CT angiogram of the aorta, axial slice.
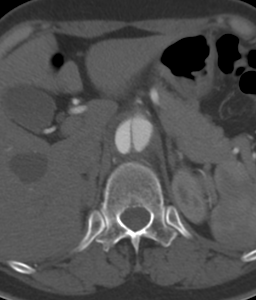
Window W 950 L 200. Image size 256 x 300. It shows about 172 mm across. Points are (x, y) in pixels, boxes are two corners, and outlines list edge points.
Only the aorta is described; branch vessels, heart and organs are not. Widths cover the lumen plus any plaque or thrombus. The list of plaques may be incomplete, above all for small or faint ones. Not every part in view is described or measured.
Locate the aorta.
(115, 116)-(151, 152).
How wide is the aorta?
28 x 21 mm.
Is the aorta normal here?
Dissection.
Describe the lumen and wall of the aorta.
True lumen: (122, 138), on the right posterior side. False lumen: outline (137, 116) (141, 116) (151, 125) (151, 132) (148, 140) (142, 148) (132, 137) (132, 130) (130, 129) (128, 132) (124, 125) (125, 121), on the left anterior side, about 340 HU.